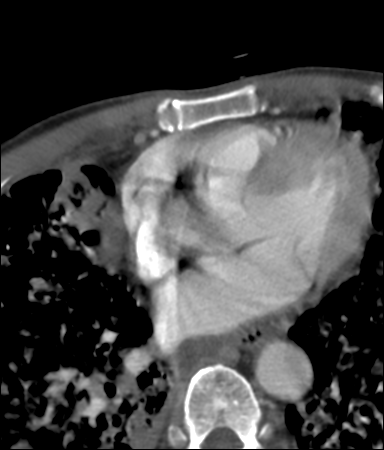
CT angiography of the chest, axial slice.
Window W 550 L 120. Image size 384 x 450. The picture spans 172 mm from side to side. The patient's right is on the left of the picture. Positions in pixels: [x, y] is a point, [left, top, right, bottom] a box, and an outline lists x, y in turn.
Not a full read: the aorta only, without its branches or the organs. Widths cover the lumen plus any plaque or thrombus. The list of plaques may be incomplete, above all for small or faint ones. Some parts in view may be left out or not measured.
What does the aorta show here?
Descending aorta outline [275, 342, 282, 342, 294, 351, 302, 353, 311, 368, 308, 386, 300, 395, 284, 398, 269, 392, 258, 380, 258, 360, 263, 351]: not aneurysmal, dissected or narrowed, 26 x 23 mm.